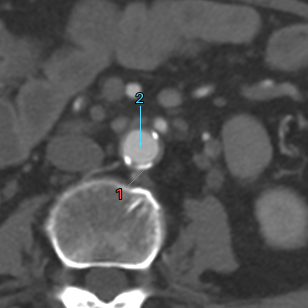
Axial CT angiogram image of the abdomen.
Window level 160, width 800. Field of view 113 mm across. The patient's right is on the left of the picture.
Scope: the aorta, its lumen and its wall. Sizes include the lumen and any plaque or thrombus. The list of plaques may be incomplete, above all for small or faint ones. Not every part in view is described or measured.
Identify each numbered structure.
1. Calcified plaque in the abdominal aorta.
2. Contrast-filled lumen of the abdominal aorta.
No aneurysm, dissection or stenosis here. Atherosclerosis, with calcified plaque.